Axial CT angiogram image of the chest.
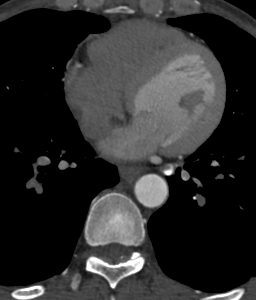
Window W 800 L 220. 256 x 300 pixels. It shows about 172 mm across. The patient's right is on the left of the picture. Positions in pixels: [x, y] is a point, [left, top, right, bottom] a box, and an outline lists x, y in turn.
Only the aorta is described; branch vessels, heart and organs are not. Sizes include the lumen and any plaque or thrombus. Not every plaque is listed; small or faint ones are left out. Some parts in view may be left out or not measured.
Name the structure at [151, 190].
Lumen of the descending thoracic aorta.
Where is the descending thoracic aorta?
Outline [149, 174, 157, 175, 166, 185, 166, 195, 164, 199, 158, 205, 154, 206, 143, 204, 138, 199, 135, 192, 136, 183, 143, 176].
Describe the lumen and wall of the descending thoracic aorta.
Lumen: near 350 HU.
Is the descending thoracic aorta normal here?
No aneurysm, dissection or stenosis.
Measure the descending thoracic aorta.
About 22 mm across.